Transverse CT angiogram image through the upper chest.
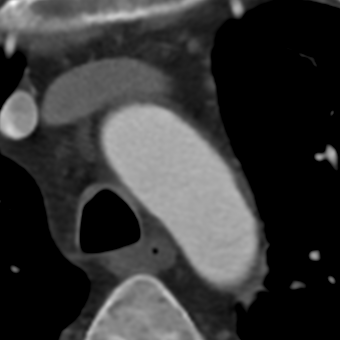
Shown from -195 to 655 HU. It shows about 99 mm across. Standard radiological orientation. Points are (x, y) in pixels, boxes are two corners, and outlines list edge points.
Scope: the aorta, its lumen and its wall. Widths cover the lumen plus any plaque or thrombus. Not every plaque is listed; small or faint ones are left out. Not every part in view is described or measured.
Aorta:
Aortic arch outline (129, 101) (156, 103) (172, 110) (196, 129) (231, 168) (235, 184) (256, 219) (254, 263) (237, 284) (214, 284) (202, 277) (167, 228) (126, 192) (105, 159) (101, 146) (103, 122): not aneurysmal, dissected or narrowed, seen along its length, about 27 mm in width. Patent lumen: near 360 HU.
IMPRESSION
No aneurysm, dissection or stenosis here.